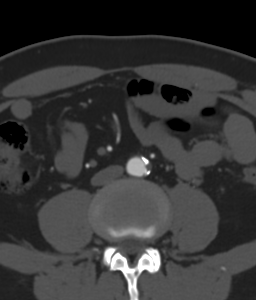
CT angiography of the abdomen, axial slice.
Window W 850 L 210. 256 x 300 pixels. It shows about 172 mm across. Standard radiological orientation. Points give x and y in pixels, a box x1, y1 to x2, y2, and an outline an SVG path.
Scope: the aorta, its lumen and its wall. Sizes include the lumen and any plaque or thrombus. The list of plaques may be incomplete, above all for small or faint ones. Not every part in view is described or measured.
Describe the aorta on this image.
Abdominal aorta x1=127 y1=155 x2=149 y2=177: no aneurysm, dissection or stenosis, diameter about 16 mm. Contrast-filled lumen: outline M135 157L141 158L145 163V175H134L127 170L128 162Z. Calcified plaque: (x=145, y=160), along the left anterior wall; (x=148, y=172), on the left posterior side.